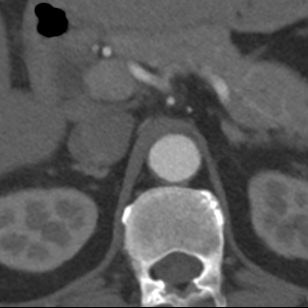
Axial CT angiogram image of the aorta.
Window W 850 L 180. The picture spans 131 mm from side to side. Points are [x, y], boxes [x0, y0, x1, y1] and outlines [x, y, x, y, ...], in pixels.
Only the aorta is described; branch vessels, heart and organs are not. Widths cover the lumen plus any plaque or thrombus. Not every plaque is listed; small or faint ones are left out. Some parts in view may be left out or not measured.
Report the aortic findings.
Aorta: [149, 134, 198, 181]
- finding: single lumen, without aneurysm or stenosis
- size: diameter about 21 mm